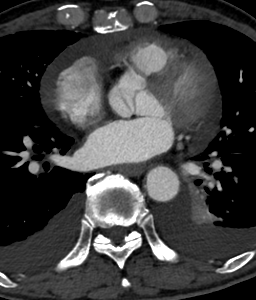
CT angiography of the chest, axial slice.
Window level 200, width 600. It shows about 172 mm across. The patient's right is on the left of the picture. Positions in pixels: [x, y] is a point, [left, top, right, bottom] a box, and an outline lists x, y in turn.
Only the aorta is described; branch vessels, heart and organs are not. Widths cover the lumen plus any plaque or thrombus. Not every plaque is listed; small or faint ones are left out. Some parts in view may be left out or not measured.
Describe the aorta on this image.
[{"segment": "descending aorta", "location": "outline [156, 167, 166, 167, 170, 169, 177, 178, 177, 191, 175, 195, 166, 202, 156, 202, 152, 200, 144, 189, 144, 182, 147, 174]", "finding": "not aneurysmal, dissected or narrowed", "size": "25 x 23 mm", "patent lumen": "about 290 HU"}]